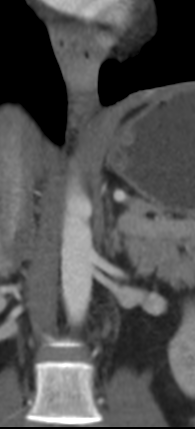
CT angiogram of the abdomen, coronal view.
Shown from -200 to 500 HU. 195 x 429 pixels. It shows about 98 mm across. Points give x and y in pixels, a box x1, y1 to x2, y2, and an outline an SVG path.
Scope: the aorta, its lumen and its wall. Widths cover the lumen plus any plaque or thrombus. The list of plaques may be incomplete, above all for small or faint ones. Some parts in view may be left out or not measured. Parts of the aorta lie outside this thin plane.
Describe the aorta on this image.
Abdominal aorta x1=61 y1=191 x2=98 y2=322: unremarkable, up to about 16 mm wide on this picture.